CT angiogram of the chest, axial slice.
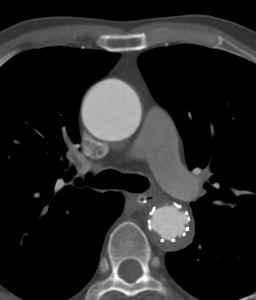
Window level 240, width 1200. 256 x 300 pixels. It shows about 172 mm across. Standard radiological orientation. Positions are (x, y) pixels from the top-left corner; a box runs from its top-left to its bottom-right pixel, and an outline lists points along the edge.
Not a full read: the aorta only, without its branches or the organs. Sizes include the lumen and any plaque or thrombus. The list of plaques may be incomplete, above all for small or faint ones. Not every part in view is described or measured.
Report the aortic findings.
[{"segment": "ascending aorta", "location": "(82, 78)-(141, 141)", "finding": "mildly dilated", "size": "diameter about 41 mm", "patent lumen": "near 480 HU"},
{"segment": "descending thoracic aorta", "location": "(149, 203)-(193, 250)", "finding": "dissected, with a true and a false lumen", "size": "measuring 33 by 30 mm", "true lumen": "(167, 222), on the right anterior side", "false lumen": "outline (189, 212) (193, 219) (193, 234) (185, 246) (177, 250) (165, 250) (153, 242) (149, 234) (150, 230) (159, 235) (159, 240) (161, 242) (167, 240) (173, 243) (176, 237) (180, 235) (183, 237) (185, 232) (189, 230) (187, 224) (190, 220) (190, 217) (187, 215), along the posterior wall, about 50 HU"}]
The ascending aorta is spared here and on the rest of the scan: Stanford type B.